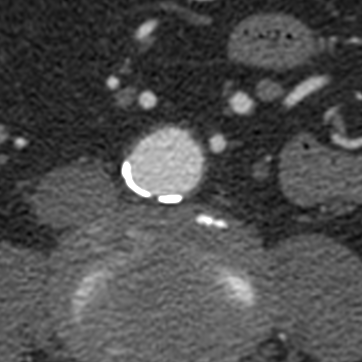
CT angiogram of the abdomen, axial slice.
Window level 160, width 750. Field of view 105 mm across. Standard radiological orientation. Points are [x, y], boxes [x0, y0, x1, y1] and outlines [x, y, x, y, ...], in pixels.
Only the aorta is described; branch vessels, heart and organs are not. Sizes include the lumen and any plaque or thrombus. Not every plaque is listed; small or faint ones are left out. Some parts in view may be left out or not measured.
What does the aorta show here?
Abdominal aorta [126, 127, 208, 202]: not aneurysmal, dissected or narrowed, 23 x 22 mm. Lumen: outline [166, 127, 187, 132, 204, 158, 204, 171, 197, 183, 183, 194, 154, 191, 140, 179, 131, 158, 145, 137], near 320 HU. Calcified plaque: [126, 171], on the right posterior side; [168, 199], on the posterior side.